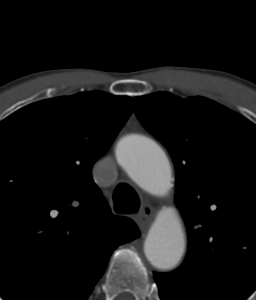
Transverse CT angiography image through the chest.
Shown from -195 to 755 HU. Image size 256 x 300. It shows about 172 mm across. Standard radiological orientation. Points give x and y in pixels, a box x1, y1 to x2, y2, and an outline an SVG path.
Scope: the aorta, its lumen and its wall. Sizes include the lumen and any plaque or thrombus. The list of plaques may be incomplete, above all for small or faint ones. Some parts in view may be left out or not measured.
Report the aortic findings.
Ascending aorta outline M128 135L146 137L152 140L164 153L169 165L171 177V186L164 194H154L141 187L118 162L116 157L117 144L123 137Z: single lumen, without aneurysm or stenosis, short axis about 28 mm (oblique cut).
Descending aorta outline M164 208H171L174 211L183 236L182 253L177 262L167 268L155 266L148 259L144 250L149 231L158 214Z: no aneurysm, dissection or stenosis, about 25 mm wide, cut at a slant. Lumen: near 390 HU.